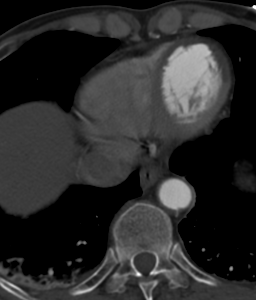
Axial CT angiogram image of the chest.
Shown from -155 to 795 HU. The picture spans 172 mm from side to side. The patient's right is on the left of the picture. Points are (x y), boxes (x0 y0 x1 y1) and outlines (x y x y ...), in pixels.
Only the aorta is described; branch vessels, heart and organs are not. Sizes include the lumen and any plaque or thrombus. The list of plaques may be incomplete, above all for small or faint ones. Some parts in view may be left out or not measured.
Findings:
Descending thoracic aorta outline (167 177 183 178 192 187 193 201 188 207 173 209 162 205 158 201 157 188): no aneurysm, dissection or stenosis, measuring 26 by 22 mm. Contrast-filled lumen: near 470 HU.
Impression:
No aneurysm, dissection or stenosis here.